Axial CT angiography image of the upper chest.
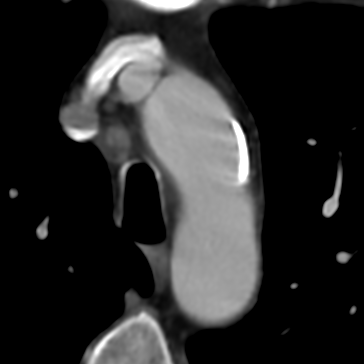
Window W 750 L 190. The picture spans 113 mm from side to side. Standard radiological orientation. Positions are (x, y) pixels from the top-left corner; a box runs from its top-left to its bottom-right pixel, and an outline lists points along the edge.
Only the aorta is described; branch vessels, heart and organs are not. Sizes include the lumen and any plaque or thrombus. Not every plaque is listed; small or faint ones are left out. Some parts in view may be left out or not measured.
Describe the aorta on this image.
Aortic arch outline (139, 68) (149, 68) (157, 78) (189, 76) (209, 87) (237, 122) (246, 141) (246, 198) (253, 226) (255, 279) (246, 301) (228, 317) (198, 317) (178, 299) (172, 260) (176, 256) (180, 226) (187, 219) (187, 202) (174, 174) (150, 144) (146, 103) (126, 92) (126, 82): not aneurysmal, dissected or narrowed, cut lengthwise, about 26 mm wide. Lumen: near 280 HU. Wall calcification: (243, 150).